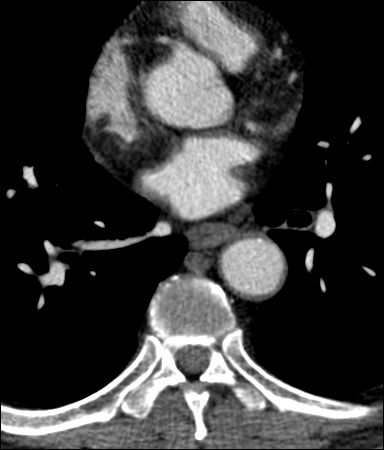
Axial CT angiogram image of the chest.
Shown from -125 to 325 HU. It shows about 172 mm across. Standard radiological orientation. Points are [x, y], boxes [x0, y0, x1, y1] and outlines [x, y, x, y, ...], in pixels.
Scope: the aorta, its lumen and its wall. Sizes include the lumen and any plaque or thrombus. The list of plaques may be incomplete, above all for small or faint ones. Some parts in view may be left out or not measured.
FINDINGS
Proximal ascending aorta outline [177, 48, 188, 48, 210, 60, 215, 66, 216, 75, 230, 93, 230, 108, 222, 122, 208, 126, 175, 126, 165, 122, 147, 105, 146, 81, 153, 71, 173, 57]: slightly wide (borderline), with no dissection or stenosis, 38 x 34 mm. Patent lumen: about 200 HU.
Descending thoracic aorta outline [243, 234, 258, 234, 264, 237, 284, 258, 284, 279, 281, 285, 267, 296, 250, 297, 240, 293, 222, 272, 221, 253, 224, 247]: single lumen, without aneurysm or stenosis, about 28 mm across.
Summary:
Borderline calibre of the proximal ascending aorta.